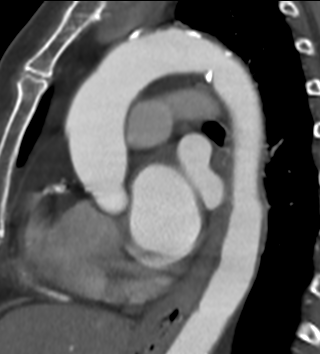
Oblique sagittal (candy-cane) CT angiogram reformat of the thoracic aorta.
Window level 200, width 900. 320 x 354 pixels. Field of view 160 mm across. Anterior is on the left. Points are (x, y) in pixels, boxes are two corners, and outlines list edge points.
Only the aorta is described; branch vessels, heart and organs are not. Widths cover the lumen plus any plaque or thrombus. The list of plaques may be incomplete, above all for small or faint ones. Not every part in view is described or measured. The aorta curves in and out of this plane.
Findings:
Aorta from the ascending part to the diaphragm (65, 25)-(262, 353): not aneurysmal, dissected or narrowed, greatest width here about 29 mm. Wall calcification: (135, 34); (193, 34); (208, 77); (227, 54).
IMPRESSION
No aneurysm, dissection or stenosis here. Atherosclerosis, with calcified plaque.